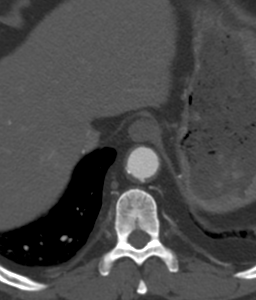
Axial CT angiogram image of the aorta.
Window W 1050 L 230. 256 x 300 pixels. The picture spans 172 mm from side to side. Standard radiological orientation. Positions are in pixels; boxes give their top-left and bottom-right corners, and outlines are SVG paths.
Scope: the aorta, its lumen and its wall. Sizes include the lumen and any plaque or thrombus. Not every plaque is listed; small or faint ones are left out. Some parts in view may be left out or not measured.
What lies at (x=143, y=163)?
Patent lumen of the aorta.
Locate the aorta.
x1=127 y1=148 x2=156 y2=177.
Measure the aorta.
Measuring 21 by 19 mm.
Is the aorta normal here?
No aneurysm, dissection or stenosis.
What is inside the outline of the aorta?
Patent lumen: near 420 HU.